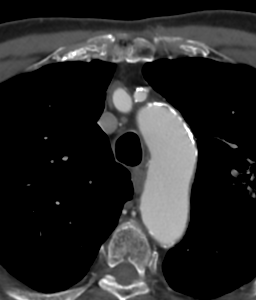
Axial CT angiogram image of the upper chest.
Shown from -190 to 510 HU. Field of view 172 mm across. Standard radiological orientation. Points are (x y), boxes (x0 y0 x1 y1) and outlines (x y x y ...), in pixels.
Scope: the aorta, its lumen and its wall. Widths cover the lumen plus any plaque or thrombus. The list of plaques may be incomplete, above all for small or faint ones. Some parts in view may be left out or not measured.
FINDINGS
Aortic arch (137 101 196 245): no aneurysm, dissection or stenosis, seen along its length, about 33 mm in width. Contrast-filled lumen: about 280 HU. Wall calcification: (159 104); (190 135); (195 153).
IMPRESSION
No aneurysm, dissection or stenosis here. Atherosclerosis, with calcified plaque.